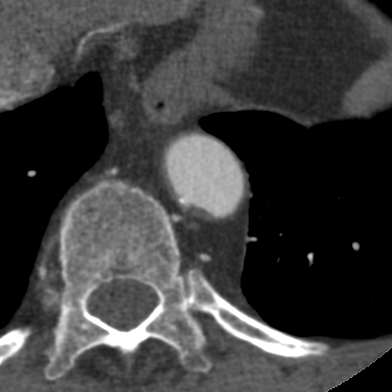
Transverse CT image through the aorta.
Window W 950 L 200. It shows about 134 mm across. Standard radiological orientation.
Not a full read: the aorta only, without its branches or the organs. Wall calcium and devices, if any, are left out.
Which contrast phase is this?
Arterial phase. Attenuation in the aorta is near 370 HU.
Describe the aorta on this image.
No aneurysm or dissection.